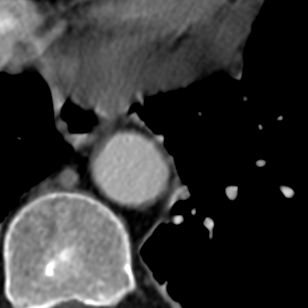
Transverse CT angiography image through the chest.
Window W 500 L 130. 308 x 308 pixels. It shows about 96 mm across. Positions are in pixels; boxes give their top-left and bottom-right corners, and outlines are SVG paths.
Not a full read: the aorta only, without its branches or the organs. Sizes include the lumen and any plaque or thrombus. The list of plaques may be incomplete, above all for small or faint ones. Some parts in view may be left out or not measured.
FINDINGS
Descending thoracic aorta x1=97 y1=135 x2=165 y2=201: single lumen, without aneurysm or stenosis, diameter about 21 mm.
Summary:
No aneurysm, dissection or stenosis here.